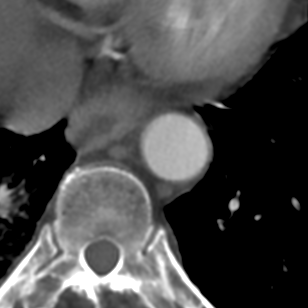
Transverse CT angiography image through the chest.
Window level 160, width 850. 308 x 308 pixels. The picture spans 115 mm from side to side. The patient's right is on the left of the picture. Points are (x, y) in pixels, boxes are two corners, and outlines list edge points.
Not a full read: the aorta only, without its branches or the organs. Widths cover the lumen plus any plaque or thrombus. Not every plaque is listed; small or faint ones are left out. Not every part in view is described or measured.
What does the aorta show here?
Descending thoracic aorta outline (167, 112) (192, 118) (205, 131) (210, 143) (205, 164) (195, 176) (185, 181) (160, 178) (147, 165) (141, 152) (141, 133) (154, 118): no aneurysm, dissection or stenosis, measuring 27 by 25 mm.